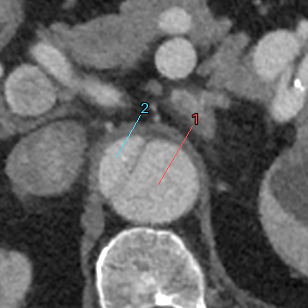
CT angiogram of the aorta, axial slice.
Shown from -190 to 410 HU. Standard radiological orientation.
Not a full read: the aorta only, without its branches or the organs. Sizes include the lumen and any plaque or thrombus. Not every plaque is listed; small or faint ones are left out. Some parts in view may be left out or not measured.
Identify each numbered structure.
1. False lumen of the aorta.
2. True lumen of the aorta.
Dissection of the aorta.